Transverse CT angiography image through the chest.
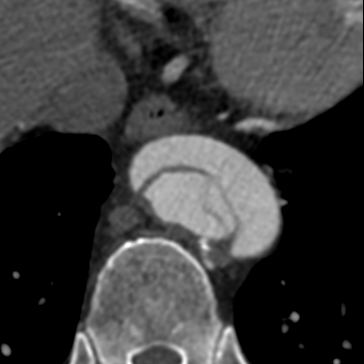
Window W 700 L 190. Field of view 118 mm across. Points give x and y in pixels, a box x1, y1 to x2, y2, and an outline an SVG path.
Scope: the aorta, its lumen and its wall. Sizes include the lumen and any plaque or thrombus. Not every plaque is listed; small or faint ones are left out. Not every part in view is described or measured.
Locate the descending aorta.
x1=131 y1=136 x2=276 y2=255.
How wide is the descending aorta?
About 32 mm wide, cut at a slant.
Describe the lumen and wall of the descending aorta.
True lumen: outline M162 173H199L210 180L220 175L231 193L229 231L218 238L204 239L179 222L164 220L146 195L147 188Z, on the right posterior side, about 310 HU. False lumen: (x=254, y=204), on the left side, near 300 HU. Wall calcification: (x=204, y=246), along the posterior wall.
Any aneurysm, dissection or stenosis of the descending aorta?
Dissection.